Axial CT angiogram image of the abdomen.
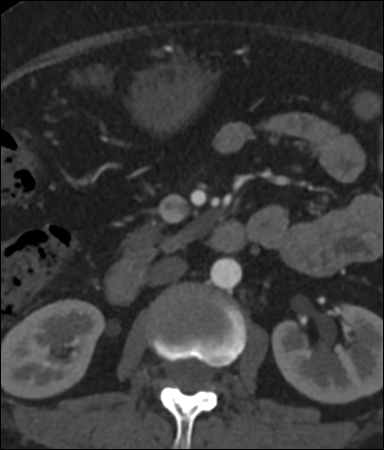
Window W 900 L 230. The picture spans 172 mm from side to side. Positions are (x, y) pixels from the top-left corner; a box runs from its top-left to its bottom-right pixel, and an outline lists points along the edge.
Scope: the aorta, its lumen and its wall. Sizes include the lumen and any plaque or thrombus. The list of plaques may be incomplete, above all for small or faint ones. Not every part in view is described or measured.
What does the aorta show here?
Abdominal aorta: outline (219, 260) (233, 260) (240, 268) (240, 278) (231, 287) (221, 287) (212, 281) (212, 268)
- finding: single lumen, without aneurysm or stenosis
- size: about 13 mm across
- patent lumen: about 360 HU